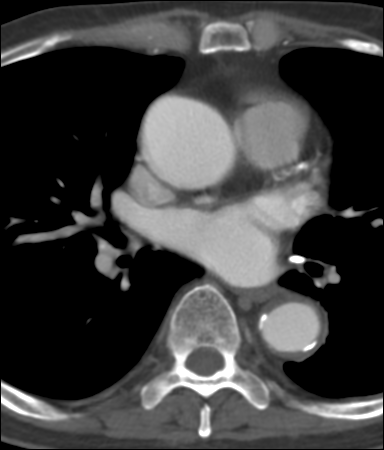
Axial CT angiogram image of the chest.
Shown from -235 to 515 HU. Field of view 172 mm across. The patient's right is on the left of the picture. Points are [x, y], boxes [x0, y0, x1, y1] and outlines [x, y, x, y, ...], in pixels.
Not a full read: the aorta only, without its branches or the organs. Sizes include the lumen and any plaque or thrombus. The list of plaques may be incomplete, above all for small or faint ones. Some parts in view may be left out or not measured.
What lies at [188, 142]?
Contrast-filled lumen of the ascending aorta.
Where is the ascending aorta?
Outline [163, 98, 182, 98, 198, 102, 212, 110, 227, 126, 233, 144, 233, 155, 228, 166, 213, 182, 199, 186, 182, 185, 157, 171, 144, 158, 146, 118, 149, 111].
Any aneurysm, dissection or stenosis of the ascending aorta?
Mild dilatation; no dissection or stenosis.
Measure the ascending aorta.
Measuring 43 by 37 mm.
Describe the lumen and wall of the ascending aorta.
Contrast-filled lumen: about 310 HU.
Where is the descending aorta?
Outline [283, 296, 303, 297, 320, 312, 323, 321, 320, 341, 303, 356, 288, 357, 277, 354, 271, 351, 260, 337, 258, 320, 261, 312, 272, 300].
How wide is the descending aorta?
Measuring 30 by 28 mm.
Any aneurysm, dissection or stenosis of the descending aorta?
Not aneurysmal, dissected or narrowed.
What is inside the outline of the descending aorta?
Contrast-filled lumen: outline [285, 305, 306, 306, 311, 309, 317, 321, 314, 338, 301, 349, 276, 348, 264, 335, 264, 321, 276, 309]. Non-calcified wall material: outline [283, 296, 303, 297, 318, 309, 323, 321, 320, 339, 316, 337, 317, 317, 309, 306, 286, 303, 270, 313, 264, 311, 272, 300], on the anterior side; outline [263, 339, 276, 350, 299, 351, 301, 356, 288, 357, 277, 354, 263, 343], along the posterior wall. Calcified plaque: [264, 317], on the right side; [310, 346], on the left posterior side.